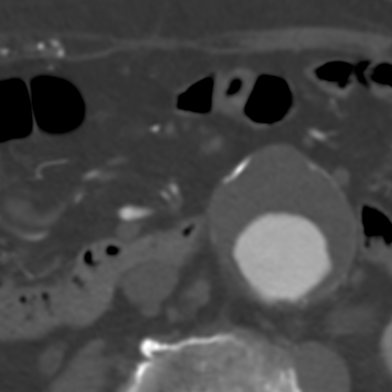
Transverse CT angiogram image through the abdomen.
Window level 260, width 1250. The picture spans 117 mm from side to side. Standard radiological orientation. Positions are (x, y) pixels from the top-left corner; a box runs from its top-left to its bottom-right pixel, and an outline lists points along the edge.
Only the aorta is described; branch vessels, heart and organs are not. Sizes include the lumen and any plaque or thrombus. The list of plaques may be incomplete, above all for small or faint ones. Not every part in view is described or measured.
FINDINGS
Abdominal aorta (211, 150)-(358, 302): aneurysmal, measuring 47 by 40 mm. Patent lumen: outline (268, 215) (301, 217) (317, 229) (324, 241) (329, 267) (294, 300) (265, 297) (242, 272) (235, 256) (240, 236) (256, 220), on the posterior side. Non-calcified wall material: outline (259, 150) (287, 150) (303, 157) (347, 205) (347, 258) (333, 281) (310, 300) (297, 298) (323, 277) (330, 261) (323, 236) (301, 216) (261, 216) (239, 236) (234, 256) (246, 285) (215, 251) (211, 211) (218, 184) (224, 174) (240, 173), along the anterior wall. Calcified plaque: (239, 169), along the right anterior wall.
IMPRESSION
Aneurysm of the abdominal aorta. Calcified and non-calcified wall material.